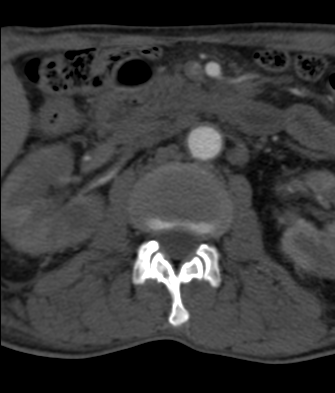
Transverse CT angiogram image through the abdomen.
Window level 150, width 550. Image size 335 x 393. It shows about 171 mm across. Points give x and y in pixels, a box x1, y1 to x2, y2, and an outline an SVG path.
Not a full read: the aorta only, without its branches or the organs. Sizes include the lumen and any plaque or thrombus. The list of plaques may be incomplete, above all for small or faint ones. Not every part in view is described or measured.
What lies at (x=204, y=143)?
Patent lumen of the abdominal aorta.
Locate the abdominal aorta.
x1=189 y1=126 x2=220 y2=159.
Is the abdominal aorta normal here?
No aneurysm, dissection or stenosis.
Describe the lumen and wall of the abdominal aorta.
Patent lumen: near 230 HU.
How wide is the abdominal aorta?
About 17 mm across.